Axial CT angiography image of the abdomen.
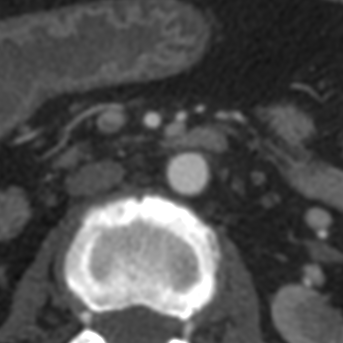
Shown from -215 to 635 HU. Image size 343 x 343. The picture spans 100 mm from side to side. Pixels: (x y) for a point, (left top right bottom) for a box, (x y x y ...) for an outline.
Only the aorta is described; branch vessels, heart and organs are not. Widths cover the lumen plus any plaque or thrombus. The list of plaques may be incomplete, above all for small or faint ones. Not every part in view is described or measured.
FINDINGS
Abdominal aorta (170 156 204 189): normal, about 10 mm across. Lumen: near 340 HU.
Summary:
Normal aorta here.